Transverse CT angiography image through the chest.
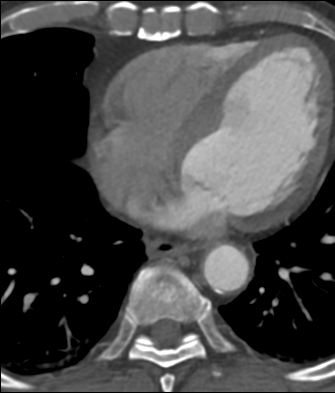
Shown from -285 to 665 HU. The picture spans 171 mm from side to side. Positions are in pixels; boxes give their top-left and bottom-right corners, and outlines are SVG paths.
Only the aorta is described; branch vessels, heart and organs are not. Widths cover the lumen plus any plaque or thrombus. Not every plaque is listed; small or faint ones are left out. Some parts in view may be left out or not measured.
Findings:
Descending thoracic aorta x1=204 y1=245 x2=248 y2=291: single lumen, without aneurysm or stenosis, about 23 mm across. Lumen: near 380 HU. Wall calcification: (x=217, y=290), on the posterior side.
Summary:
No aneurysm, dissection or stenosis here. Atherosclerosis, with calcified plaque.